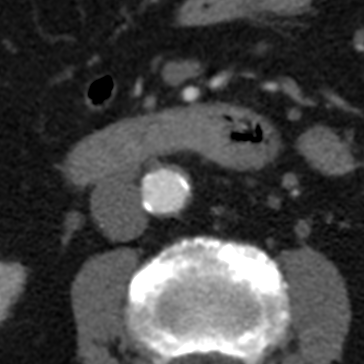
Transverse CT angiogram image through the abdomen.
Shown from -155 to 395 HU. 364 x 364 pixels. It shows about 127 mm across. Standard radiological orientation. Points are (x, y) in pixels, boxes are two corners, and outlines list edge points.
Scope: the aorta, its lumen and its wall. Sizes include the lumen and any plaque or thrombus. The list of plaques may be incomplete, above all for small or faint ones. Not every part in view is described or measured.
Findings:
Abdominal aorta outline (157, 164) (173, 164) (181, 168) (191, 182) (187, 205) (173, 215) (149, 215) (140, 207) (140, 182): not aneurysmal, dissected or narrowed, measuring 19 by 18 mm. Patent lumen: outline (159, 170) (177, 174) (175, 182) (184, 193) (181, 205) (169, 211) (151, 211) (142, 200) (146, 176). Wall calcification: (148, 207), on the right posterior side; (183, 183), along the left wall.
Conclusion:
No aneurysm, dissection or stenosis here. Calcified plaque.